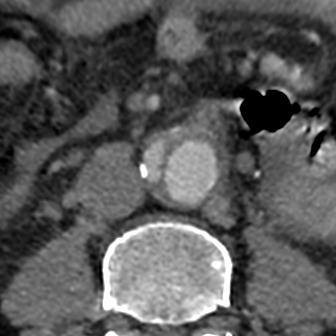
CT angiogram of the abdomen, axial slice.
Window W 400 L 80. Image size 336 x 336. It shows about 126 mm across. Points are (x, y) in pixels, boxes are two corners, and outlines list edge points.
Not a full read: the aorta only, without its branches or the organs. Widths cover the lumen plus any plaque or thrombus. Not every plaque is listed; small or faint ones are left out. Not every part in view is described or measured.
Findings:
Abdominal aorta (139, 131)-(220, 203): dissection, 30 x 27 mm. True lumen: outline (157, 140) (164, 141) (162, 161) (156, 167) (161, 171) (156, 180) (150, 181) (146, 178) (145, 153), on the right side. False lumen: outline (184, 140) (206, 142) (215, 156) (217, 176) (210, 181) (206, 194) (195, 203) (174, 200) (164, 180) (168, 156), along the left posterior wall, near 140 HU. Non-calcified plaque or thrombus: outline (160, 177) (165, 181) (165, 189) (169, 193) (167, 197) (152, 185) (152, 181), on the right posterior side. Wall calcification: (144, 173), on the right side.
IMPRESSION
Dissection of the abdominal aorta. Calcified plaque.